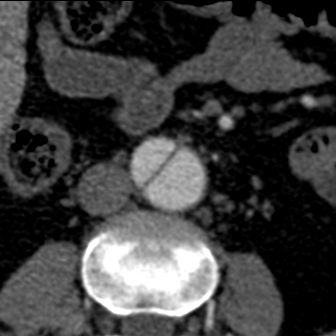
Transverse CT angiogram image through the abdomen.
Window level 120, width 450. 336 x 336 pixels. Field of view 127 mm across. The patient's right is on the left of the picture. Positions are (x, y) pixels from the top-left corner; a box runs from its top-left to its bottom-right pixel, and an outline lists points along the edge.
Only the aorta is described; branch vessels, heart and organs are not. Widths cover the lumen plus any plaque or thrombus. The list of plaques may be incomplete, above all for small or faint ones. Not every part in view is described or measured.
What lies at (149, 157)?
True lumen of the abdominal aorta.
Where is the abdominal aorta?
(131, 138)-(204, 210).
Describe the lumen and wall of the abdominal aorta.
True lumen: outline (151, 138) (172, 140) (175, 146) (168, 161) (160, 165) (161, 168) (150, 181) (144, 183) (143, 188) (131, 176) (131, 161) (136, 149), along the right anterior wall. False lumen: outline (182, 150) (193, 154) (201, 164) (204, 172) (201, 195) (181, 210) (154, 205) (148, 199) (145, 188), on the left posterior side, about 190 HU.
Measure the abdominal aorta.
Measuring 30 by 24 mm.
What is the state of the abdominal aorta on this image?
Dissected, with a true and a false lumen.